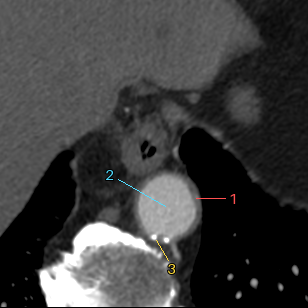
CT angiography of the aorta, axial slice.
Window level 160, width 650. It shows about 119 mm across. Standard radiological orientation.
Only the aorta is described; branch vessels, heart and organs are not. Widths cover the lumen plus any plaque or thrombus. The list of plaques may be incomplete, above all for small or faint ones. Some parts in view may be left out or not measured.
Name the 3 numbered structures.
1. Non-calcified wall material in the aorta.
2. Patent lumen of the aorta.
3. Wall calcification in the aorta.
No aneurysm, dissection or stenosis here. Atherosclerosis, with calcified plaque and non-calcified plaque or thrombus.